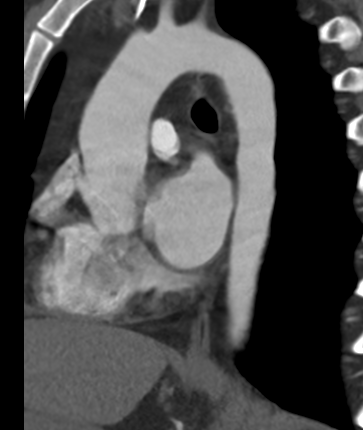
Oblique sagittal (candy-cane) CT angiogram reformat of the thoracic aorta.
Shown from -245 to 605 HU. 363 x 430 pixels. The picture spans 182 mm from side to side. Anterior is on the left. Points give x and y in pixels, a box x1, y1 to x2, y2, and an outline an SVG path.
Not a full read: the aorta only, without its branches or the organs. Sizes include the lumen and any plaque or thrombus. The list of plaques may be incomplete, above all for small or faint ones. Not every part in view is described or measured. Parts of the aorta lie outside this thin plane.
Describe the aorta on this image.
Aorta from the ascending part to the descending thoracic part: outline M168 19L177 27L199 22L235 41L254 55L271 84L272 180L251 304L237 343L229 278L240 141L221 76L186 70L172 78L149 113L141 172L85 167L80 127L98 83L133 34L150 33Z
- finding: single lumen, without aneurysm or stenosis
- size: greatest width here about 33 mm